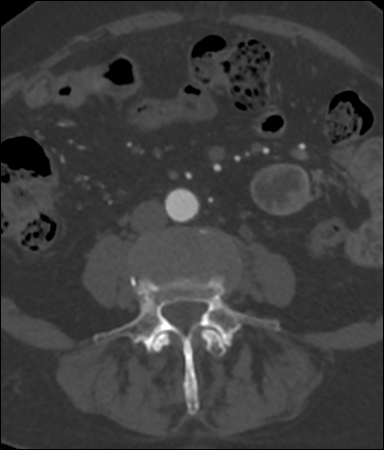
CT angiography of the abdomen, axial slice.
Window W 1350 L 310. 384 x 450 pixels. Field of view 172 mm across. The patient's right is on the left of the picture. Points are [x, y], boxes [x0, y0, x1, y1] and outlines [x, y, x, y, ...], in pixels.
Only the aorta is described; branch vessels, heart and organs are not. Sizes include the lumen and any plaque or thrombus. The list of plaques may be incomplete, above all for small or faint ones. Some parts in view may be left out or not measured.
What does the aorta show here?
Abdominal aorta: [165, 189, 197, 221]
- finding: not aneurysmal, dissected or narrowed
- size: measuring 15 by 15 mm
- patent lumen: near 490 HU